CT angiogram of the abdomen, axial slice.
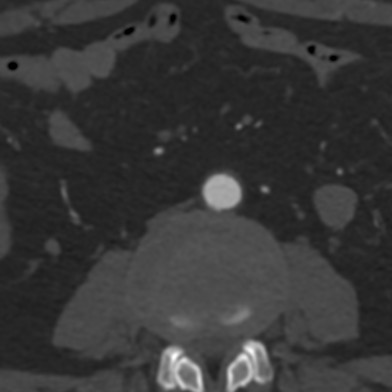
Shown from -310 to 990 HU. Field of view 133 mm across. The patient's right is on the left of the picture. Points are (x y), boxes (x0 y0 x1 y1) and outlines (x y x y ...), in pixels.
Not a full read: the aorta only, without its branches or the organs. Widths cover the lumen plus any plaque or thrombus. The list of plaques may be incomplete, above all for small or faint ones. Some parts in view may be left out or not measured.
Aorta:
Abdominal aorta outline (217 174 232 178 239 187 239 199 229 207 213 207 204 196 204 185): single lumen, without aneurysm or stenosis, 12 x 12 mm. Lumen: about 530 HU.
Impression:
No aneurysm, dissection or stenosis here.